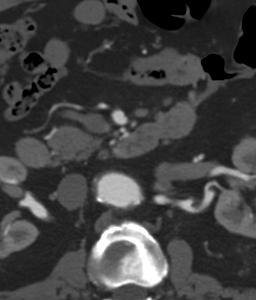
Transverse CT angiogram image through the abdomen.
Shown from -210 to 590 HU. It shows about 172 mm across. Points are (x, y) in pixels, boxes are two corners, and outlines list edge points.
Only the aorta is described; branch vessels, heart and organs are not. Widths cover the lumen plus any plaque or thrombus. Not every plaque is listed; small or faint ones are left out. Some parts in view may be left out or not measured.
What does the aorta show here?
Abdominal aorta: (94, 173)-(141, 209)
- finding: not aneurysmal, dissected or narrowed
- size: about 24 mm wide, cut at a slant
- calcified plaque: (99, 199), on the right posterior side